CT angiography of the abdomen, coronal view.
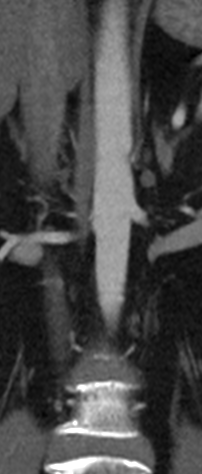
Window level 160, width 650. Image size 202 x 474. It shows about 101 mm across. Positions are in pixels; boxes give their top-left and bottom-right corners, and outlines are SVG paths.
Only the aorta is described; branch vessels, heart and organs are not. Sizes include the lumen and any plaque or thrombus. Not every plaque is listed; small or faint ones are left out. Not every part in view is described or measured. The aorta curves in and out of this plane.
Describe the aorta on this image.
Aorta from the descending thoracic part to the abdominal part outline M110 14L122 22L116 27L128 84L130 148L125 156L132 200L142 216L128 221L122 298L115 311H104L93 220L99 160L97 65L107 45L103 39Z: unremarkable, greatest width here about 20 mm.